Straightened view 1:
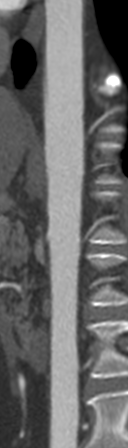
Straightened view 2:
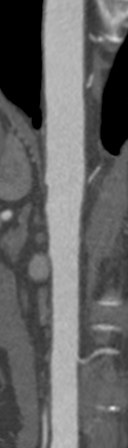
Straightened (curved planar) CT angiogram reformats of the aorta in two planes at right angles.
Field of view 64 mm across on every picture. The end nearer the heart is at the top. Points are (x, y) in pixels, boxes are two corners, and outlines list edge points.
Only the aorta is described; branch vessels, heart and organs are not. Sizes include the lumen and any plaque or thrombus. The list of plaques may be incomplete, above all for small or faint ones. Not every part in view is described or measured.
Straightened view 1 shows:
Aorta from the descending thoracic part to the abdominal part: (43, 0)-(84, 447)
- finding: normal
- size: greatest width here about 20 mm
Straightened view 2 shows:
Aorta from the descending thoracic part to the abdominal part: (43, 0)-(85, 447)
- finding: normal
- size: up to about 20 mm wide on this picture
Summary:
Normal aorta here.